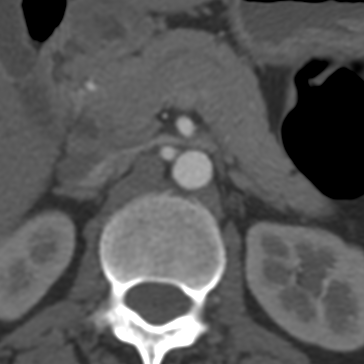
Transverse CT angiogram image through the abdomen.
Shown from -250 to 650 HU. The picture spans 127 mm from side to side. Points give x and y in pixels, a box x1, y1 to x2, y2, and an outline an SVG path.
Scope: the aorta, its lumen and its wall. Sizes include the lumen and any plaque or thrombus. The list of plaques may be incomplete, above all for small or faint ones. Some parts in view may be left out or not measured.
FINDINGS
Abdominal aorta x1=175 y1=152 x2=210 y2=187: single lumen, without aneurysm or stenosis, about 13 mm across. Patent lumen: about 330 HU.
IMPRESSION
No aneurysm, dissection or stenosis here.